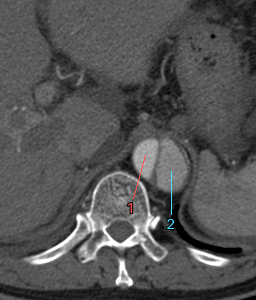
CT angiography of the aorta, axial slice.
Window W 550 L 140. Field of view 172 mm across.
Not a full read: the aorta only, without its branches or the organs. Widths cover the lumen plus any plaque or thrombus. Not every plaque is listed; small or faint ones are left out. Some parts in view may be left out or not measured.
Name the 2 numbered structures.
1. True lumen of the aorta.
2. False lumen of the aorta.
Dissection of the aorta.